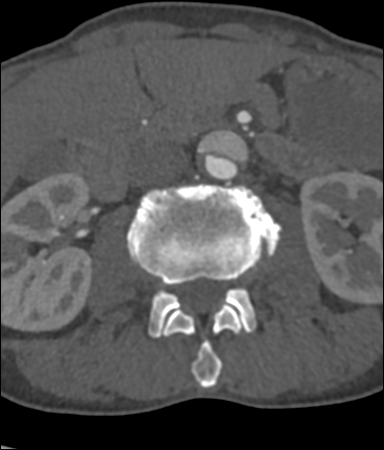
Transverse CT angiography image through the abdomen.
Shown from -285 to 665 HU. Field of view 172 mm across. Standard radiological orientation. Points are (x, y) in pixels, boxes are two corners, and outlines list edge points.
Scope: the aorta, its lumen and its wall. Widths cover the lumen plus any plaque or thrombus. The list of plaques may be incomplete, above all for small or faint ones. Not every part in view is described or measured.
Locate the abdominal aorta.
(195, 131)-(246, 179).
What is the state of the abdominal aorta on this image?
Dissected, with a true and a false lumen.
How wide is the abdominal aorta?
About 22 mm across.
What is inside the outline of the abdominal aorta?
True lumen: (220, 168), on the posterior side. False lumen: outline (216, 132) (226, 132) (225, 138) (229, 137) (228, 132) (235, 134) (243, 142) (246, 158) (234, 159) (224, 153) (225, 149) (222, 146) (221, 152) (200, 147) (200, 142) (209, 135) (214, 134) (216, 138), on the left anterior side, near 220 HU. Non-calcified plaque or thrombus: outline (195, 153) (205, 153) (204, 170) (198, 167), on the right side.